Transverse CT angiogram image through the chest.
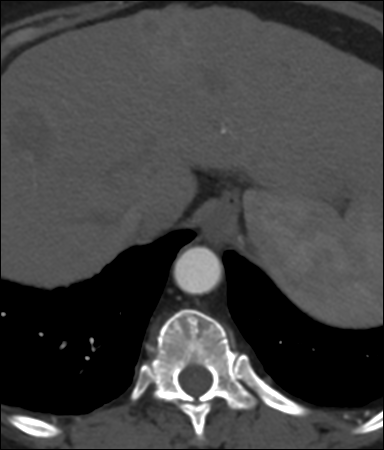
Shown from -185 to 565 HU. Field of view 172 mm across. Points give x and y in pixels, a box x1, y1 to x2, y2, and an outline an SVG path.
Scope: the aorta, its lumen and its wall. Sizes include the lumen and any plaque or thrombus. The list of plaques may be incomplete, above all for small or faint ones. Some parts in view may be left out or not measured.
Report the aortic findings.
Descending thoracic aorta x1=176 y1=248 x2=219 y2=291: no aneurysm, dissection or stenosis, 20 x 20 mm. Lumen: near 320 HU.